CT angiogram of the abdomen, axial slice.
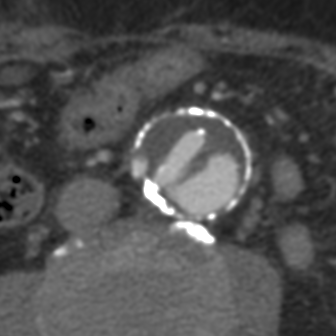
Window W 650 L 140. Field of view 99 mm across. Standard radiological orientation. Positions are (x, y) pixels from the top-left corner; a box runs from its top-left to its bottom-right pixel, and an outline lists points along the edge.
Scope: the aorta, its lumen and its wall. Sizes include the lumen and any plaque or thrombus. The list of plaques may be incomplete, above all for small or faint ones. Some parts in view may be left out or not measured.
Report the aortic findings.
Abdominal aorta (132, 105)-(254, 223): aneurysmal, measuring 36 by 34 mm. Patent lumen: (178, 158), on the right side; (208, 190), on the left posterior side. Non-calcified wall material: outline (169, 107) (177, 109) (177, 116) (208, 117) (235, 131) (245, 152) (240, 188) (236, 164) (226, 154) (212, 156) (201, 172) (176, 182) (209, 136) (208, 127) (187, 131) (156, 174) (144, 175) (145, 162) (134, 154) (161, 122) (158, 114), on the anterior side, near 30 HU. Calcified plaque: (141, 134), along the right anterior wall; (157, 199), on the right posterior side; (196, 111), on the anterior side; (201, 131), along the anterior wall.